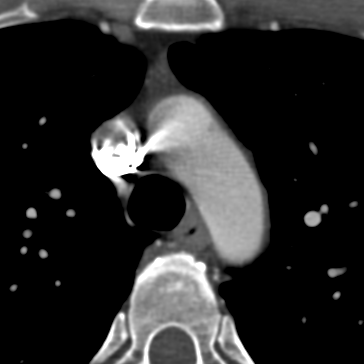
Axial CT image of the upper chest.
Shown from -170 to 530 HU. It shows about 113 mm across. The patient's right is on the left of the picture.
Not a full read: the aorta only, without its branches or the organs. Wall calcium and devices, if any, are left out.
In view: aortic arch.
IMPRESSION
This is an arterial-phase CT angiogram. The aortic blood measures about 290 HU. Normal aorta.